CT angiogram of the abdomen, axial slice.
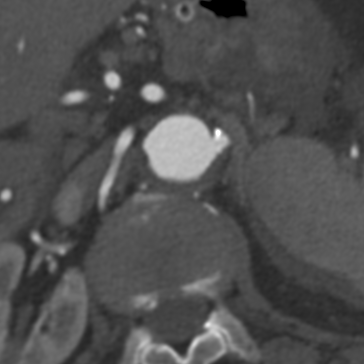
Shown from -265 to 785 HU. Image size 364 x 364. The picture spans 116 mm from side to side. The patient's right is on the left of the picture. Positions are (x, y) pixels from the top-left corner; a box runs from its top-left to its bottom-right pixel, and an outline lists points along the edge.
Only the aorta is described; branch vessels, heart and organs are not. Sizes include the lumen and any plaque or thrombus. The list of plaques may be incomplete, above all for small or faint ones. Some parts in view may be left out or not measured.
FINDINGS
Abdominal aorta outline (170, 115) (200, 119) (219, 134) (221, 142) (221, 156) (209, 174) (180, 190) (153, 181) (140, 157) (142, 141) (149, 130): no aneurysm, dissection or stenosis, diameter about 25 mm. Non-calcified wall material: outline (150, 171) (166, 180) (183, 182) (184, 187) (180, 190) (163, 187) (149, 177), on the right posterior side. Wall calcification: (218, 133), on the left anterior side.
Summary:
No aneurysm, dissection or stenosis here. Atherosclerosis, with calcified plaque and non-calcified plaque or thrombus.